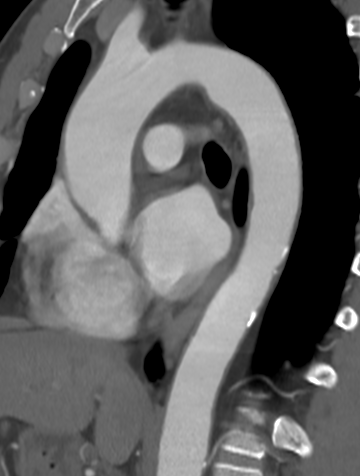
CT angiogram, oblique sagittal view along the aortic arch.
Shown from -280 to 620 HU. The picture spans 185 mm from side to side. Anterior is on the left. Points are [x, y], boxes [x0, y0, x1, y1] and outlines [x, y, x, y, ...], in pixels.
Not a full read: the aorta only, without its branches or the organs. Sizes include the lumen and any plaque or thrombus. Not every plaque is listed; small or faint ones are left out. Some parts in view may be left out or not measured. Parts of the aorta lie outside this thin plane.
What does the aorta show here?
[{"segment": "aorta from the ascending part to the descending thoracic part", "location": "outline [180, 42, 237, 55, 269, 80, 294, 140, 297, 216, 254, 321, 221, 371, 210, 405, 205, 465, 199, 475, 158, 475, 168, 405, 188, 344, 246, 248, 255, 185, 248, 142, 229, 110, 203, 83, 187, 78, 160, 97, 136, 128, 127, 185, 71, 185, 66, 132, 107, 55, 153, 55]", "finding": "no aneurysm, dissection or stenosis", "size": "up to about 34 mm wide on this picture", "non-calcified plaque or thrombus": "[252, 199], about 90 HU", "calcified plaque": "[252, 317]; [285, 250]"}]